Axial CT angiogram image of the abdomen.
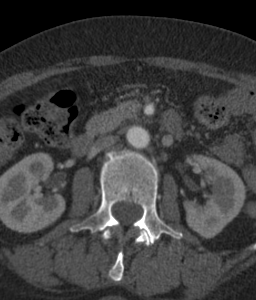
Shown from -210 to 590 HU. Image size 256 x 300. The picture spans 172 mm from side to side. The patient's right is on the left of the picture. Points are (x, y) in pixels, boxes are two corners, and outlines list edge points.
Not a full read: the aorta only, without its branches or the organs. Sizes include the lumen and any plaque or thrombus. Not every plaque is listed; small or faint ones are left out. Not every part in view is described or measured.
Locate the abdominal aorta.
Outline (133, 127) (140, 127) (148, 135) (147, 143) (144, 146) (136, 147) (128, 140) (128, 131).
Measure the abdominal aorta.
Measuring 15 by 13 mm.
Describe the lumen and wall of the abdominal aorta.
Lumen: about 300 HU.
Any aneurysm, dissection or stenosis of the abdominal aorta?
No aneurysm, dissection or stenosis.